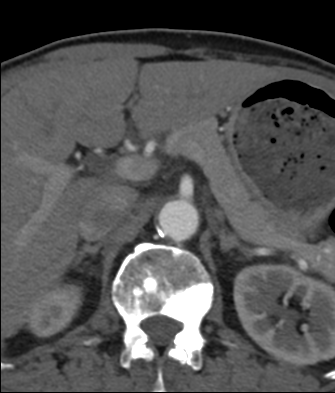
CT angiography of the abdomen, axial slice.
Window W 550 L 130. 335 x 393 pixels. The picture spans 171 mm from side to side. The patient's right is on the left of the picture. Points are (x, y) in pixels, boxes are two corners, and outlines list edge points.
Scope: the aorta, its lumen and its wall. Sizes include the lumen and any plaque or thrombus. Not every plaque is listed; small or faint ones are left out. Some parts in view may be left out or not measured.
FINDINGS
Abdominal aorta (156, 202)-(195, 240): single lumen, without aneurysm or stenosis, measuring 22 by 19 mm. Non-calcified plaque or thrombus: (169, 237), on the right posterior side. Wall calcification: (161, 234), along the right posterior wall.
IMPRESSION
No aneurysm, dissection or stenosis here. Atherosclerosis, with calcified plaque and non-calcified plaque or thrombus.